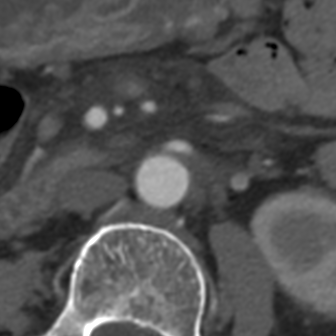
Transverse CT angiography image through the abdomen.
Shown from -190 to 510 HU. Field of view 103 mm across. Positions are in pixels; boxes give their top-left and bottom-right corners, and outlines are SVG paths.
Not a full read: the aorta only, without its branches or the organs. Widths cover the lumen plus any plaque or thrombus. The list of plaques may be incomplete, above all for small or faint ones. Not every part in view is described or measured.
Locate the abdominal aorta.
Outline M151 157H167L187 172V186L173 204L158 206L140 195L138 172Z.
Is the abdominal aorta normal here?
Single lumen, without aneurysm or stenosis.
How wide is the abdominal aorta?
Measuring 16 by 15 mm.
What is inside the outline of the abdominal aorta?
Contrast-filled lumen: near 280 HU.